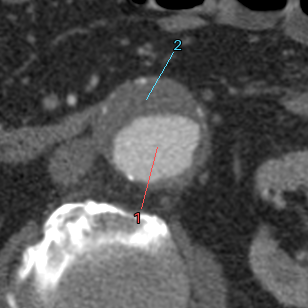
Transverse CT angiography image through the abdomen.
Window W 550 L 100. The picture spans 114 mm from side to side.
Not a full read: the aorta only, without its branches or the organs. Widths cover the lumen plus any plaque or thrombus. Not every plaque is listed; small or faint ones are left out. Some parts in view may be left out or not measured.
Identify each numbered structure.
1. Lumen of the abdominal aorta.
2. Non-calcified wall material in the abdominal aorta.
Aneurysm of the abdominal aorta. Calcified plaque and non-calcified plaque or thrombus.